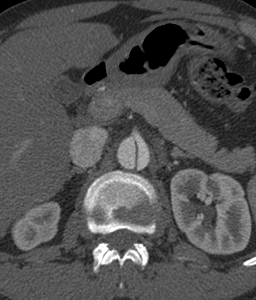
Axial CT angiogram image of the abdomen.
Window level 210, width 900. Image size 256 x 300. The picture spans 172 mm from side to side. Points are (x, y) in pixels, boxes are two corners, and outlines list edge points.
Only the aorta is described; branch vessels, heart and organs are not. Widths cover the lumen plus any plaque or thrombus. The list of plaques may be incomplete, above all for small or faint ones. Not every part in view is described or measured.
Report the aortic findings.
Abdominal aorta (118, 135)-(148, 168): dissection, 23 x 21 mm. True lumen: (143, 157), along the left wall, about 350 HU. False lumen: (127, 148), along the right wall, about 300 HU.